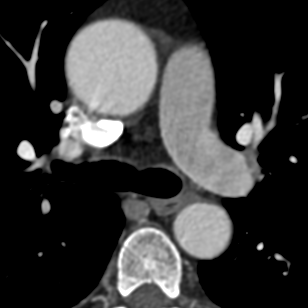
Axial CT angiogram image of the chest.
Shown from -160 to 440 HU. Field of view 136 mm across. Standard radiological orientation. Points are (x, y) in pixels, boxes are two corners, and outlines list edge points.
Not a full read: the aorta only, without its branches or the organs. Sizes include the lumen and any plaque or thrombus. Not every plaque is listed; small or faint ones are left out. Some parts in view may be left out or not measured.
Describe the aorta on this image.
Ascending aorta: (68, 21)-(155, 113)
- finding: mildly dilated
- size: about 40 mm across
- contrast-filled lumen: near 270 HU
Descending aorta: (174, 204)-(228, 256)
- finding: single lumen, without aneurysm or stenosis
- size: 24 x 23 mm